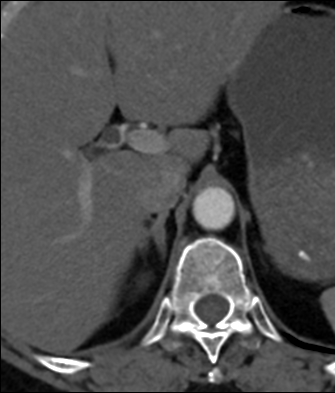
Axial CT angiography image of the aorta.
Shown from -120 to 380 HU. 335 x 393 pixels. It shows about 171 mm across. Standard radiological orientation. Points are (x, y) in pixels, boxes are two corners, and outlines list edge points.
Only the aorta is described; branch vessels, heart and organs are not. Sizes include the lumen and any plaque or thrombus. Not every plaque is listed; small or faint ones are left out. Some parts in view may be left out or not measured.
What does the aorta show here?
Aorta: (194, 186)-(233, 228)
- finding: no aneurysm, dissection or stenosis
- size: measuring 22 by 20 mm